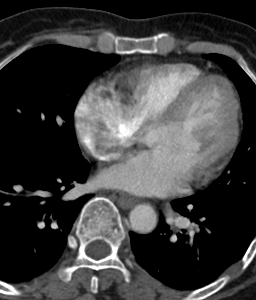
Axial CT angiography image of the chest.
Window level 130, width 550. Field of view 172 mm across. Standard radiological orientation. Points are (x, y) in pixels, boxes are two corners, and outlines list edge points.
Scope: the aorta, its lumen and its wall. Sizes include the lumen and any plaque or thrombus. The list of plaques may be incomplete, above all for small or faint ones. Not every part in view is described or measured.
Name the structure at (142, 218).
Patent lumen of the descending aorta.
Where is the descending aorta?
(130, 205)-(155, 230).
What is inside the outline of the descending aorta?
Patent lumen: near 220 HU.
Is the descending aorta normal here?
No aneurysm, dissection or stenosis.
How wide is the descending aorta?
About 18 mm across.